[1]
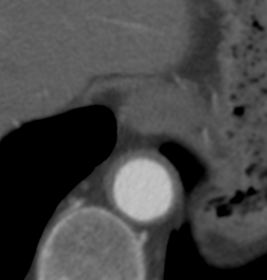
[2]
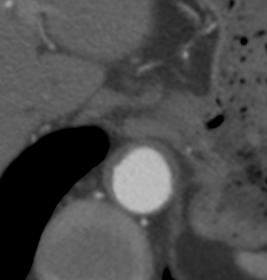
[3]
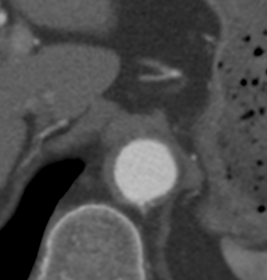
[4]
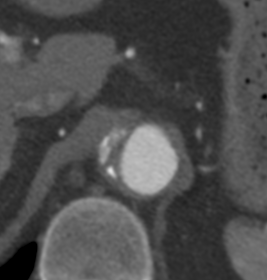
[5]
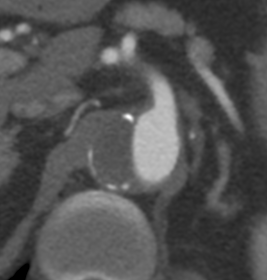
Consecutive axial CT angiography images running from head to feet.
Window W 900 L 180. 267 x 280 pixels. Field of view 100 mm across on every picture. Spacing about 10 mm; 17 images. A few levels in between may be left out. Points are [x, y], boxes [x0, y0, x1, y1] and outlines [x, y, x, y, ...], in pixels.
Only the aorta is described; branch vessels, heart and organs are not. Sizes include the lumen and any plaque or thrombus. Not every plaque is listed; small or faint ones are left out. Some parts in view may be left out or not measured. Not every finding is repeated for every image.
Image 4. Aorta outline [123, 124, 157, 127, 174, 150, 174, 172, 168, 182, 153, 193, 140, 193, 118, 184, 101, 169, 98, 160, 101, 142]: dissection, 30 x 25 mm. True lumen: [148, 162], on the left side. False lumen: [115, 159], on the right side, near 80 HU.
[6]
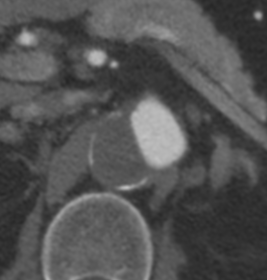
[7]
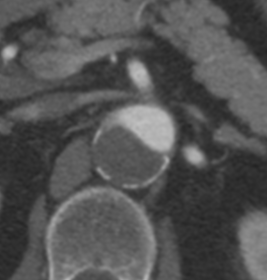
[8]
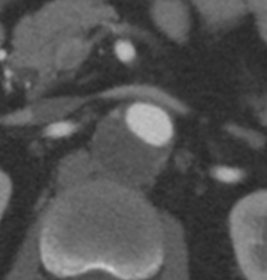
Image 6. Aorta outline [139, 106, 165, 108, 174, 117, 179, 126, 179, 153, 141, 186, 132, 189, 110, 187, 92, 171, 92, 135, 114, 113, 129, 115]: dissection, measuring 37 by 28 mm. True lumen: [157, 135], along the left anterior wall. False lumen: [118, 157], along the right posterior wall, about 30 HU.
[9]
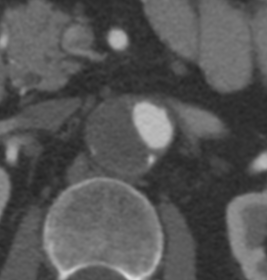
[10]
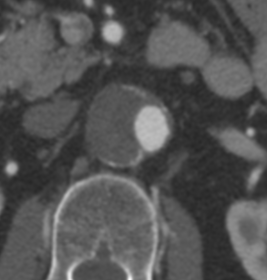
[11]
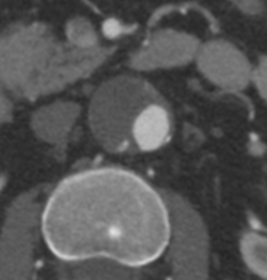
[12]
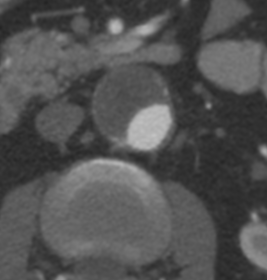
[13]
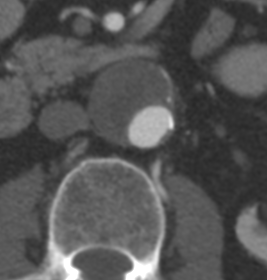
Image 10. Abdominal aorta outline [112, 88, 136, 90, 165, 115, 168, 137, 157, 148, 146, 152, 138, 162, 124, 160, 110, 164, 87, 139, 87, 110, 98, 95]: dissection, 31 x 28 mm. True lumen: [151, 128], on the left side. False lumen: [110, 123], on the right side, near 30 HU.
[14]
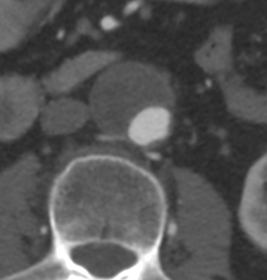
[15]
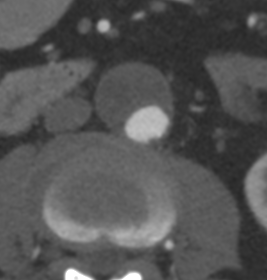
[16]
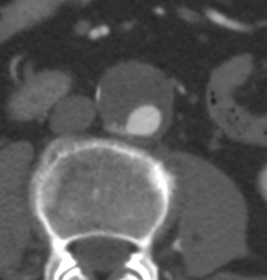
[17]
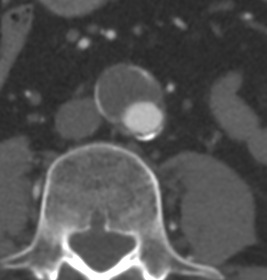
Image 15. Abdominal aorta outline [127, 59, 152, 63, 170, 81, 174, 106, 167, 131, 159, 139, 136, 141, 121, 137, 111, 132, 98, 117, 94, 106, 98, 81, 110, 67]: dissected, with a true and a false lumen, about 31 mm across. True lumen: [146, 123], on the left posterior side. False lumen: [128, 88], about 20 HU.
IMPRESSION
Dissection of the aorta, seen from images 4 to 17, widest on image 14 (short axis about 32 mm). Calcified plaque.